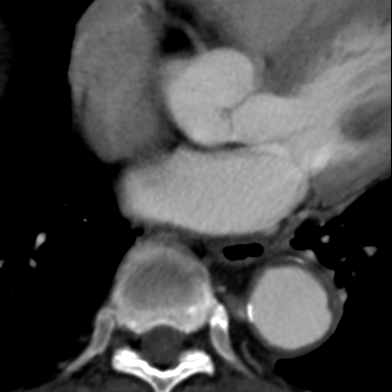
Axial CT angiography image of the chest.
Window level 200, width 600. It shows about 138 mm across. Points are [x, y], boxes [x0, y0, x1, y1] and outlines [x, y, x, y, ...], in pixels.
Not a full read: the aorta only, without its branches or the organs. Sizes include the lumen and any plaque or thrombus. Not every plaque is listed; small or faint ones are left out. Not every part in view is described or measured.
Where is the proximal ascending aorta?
[169, 52, 265, 142].
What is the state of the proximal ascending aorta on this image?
No aneurysm, dissection or stenosis.
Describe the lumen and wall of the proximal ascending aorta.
Patent lumen: about 300 HU.
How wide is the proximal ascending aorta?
About 32 mm across.
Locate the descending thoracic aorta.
[243, 254, 340, 352].
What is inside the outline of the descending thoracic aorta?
Patent lumen: outline [272, 269, 299, 269, 324, 292, 328, 325, 312, 341, 293, 347, 271, 343, 252, 322, 253, 294]. Non-calcified plaque or thrombus: [256, 331], on the right posterior side; outline [275, 259, 297, 263, 311, 260, 332, 277, 340, 297, 340, 311, 332, 331, 327, 330, 331, 315, 327, 311, 325, 292, 299, 268, 272, 268, 263, 276, 252, 298, 244, 298, 251, 277, 265, 263], along the left anterior wall. Wall calcification: [250, 313], along the right wall.
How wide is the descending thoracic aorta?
34 x 34 mm.
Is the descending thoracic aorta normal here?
Mildly dilated; no dissection or stenosis.